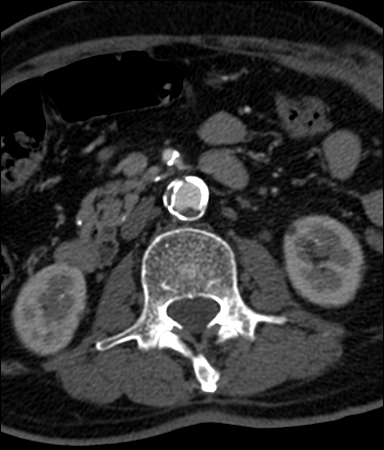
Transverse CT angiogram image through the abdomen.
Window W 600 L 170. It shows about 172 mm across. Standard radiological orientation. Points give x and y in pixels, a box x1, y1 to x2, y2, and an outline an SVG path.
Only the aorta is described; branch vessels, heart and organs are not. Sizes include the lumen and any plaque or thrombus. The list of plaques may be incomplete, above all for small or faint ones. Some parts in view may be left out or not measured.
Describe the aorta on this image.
[{"segment": "abdominal aorta", "location": "x1=164 y1=177 x2=207 y2=219", "finding": "stenosis", "size": "about 20 mm across", "contrast-filled lumen": "(x=188, y=196), 35% of the cross-section, near 260 HU", "non-calcified wall material": "(x=189, y=212), on the posterior side, about 50 HU", "calcified plaque": "(x=204, y=190), around most of the circumference"}]